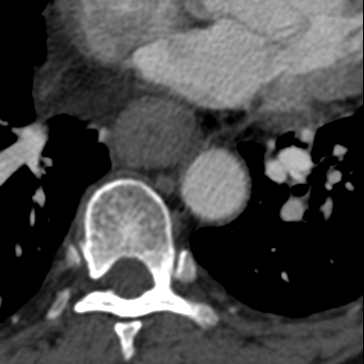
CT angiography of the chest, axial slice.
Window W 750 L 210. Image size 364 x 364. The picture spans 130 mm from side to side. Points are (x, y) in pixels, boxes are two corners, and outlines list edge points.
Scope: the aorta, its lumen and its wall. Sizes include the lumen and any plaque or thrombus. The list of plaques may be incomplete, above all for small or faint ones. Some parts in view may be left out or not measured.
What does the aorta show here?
Descending aorta (186, 154)-(245, 215): single lumen, without aneurysm or stenosis, 22 x 21 mm.